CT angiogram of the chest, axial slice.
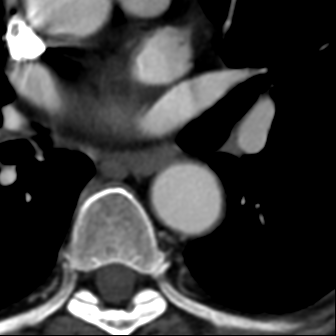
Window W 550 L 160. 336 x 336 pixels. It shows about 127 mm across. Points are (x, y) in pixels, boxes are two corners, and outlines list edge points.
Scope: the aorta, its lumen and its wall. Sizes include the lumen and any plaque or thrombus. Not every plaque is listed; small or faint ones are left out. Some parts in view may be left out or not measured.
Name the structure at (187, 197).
Contrast-filled lumen of the descending aorta.
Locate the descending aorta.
Outline (182, 164) (203, 167) (214, 178) (220, 193) (218, 216) (198, 232) (184, 232) (169, 225) (153, 203) (153, 185) (157, 178) (171, 166).
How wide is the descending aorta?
Measuring 27 by 25 mm.
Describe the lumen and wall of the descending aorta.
Contrast-filled lumen: near 260 HU.
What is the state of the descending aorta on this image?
Single lumen, without aneurysm or stenosis.